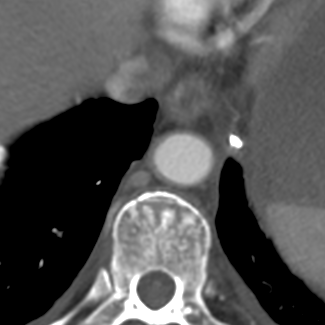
CT angiogram of the aorta, axial slice.
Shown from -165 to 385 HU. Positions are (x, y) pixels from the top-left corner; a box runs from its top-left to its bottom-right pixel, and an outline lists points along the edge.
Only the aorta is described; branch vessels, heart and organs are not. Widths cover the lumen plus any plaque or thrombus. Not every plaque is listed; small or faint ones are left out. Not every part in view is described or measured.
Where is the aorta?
Outline (176, 134) (199, 139) (211, 153) (206, 172) (192, 182) (176, 182) (166, 177) (155, 163) (157, 148).
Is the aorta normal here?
Not aneurysmal, dissected or narrowed.
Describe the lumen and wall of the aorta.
Lumen: near 240 HU.